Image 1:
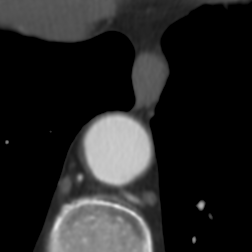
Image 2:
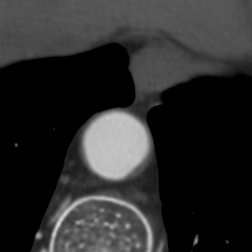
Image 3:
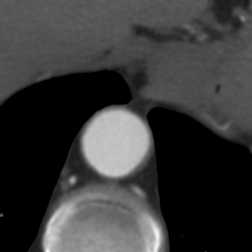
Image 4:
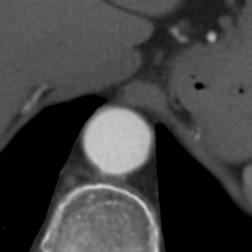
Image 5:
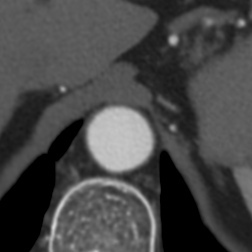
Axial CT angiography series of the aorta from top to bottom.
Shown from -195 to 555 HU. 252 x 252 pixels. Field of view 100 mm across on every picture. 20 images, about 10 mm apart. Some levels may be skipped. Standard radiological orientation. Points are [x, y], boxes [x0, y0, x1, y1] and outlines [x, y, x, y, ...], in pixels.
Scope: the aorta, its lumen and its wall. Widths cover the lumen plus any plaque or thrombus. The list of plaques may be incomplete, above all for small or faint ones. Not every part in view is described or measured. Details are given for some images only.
Image 3. Aorta outline [107, 109, 126, 109, 136, 114, 148, 128, 151, 141, 148, 160, 132, 174, 104, 176, 83, 154, 81, 138, 88, 123, 99, 112]: not aneurysmal, dissected or narrowed, 28 x 27 mm.
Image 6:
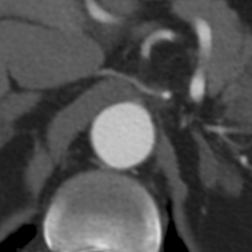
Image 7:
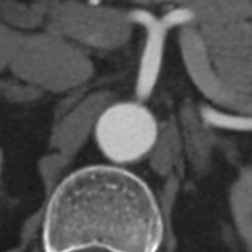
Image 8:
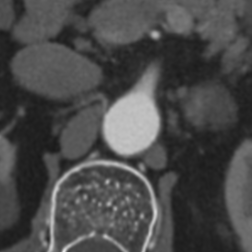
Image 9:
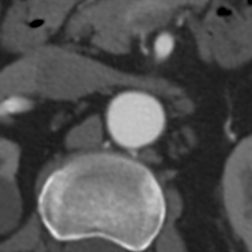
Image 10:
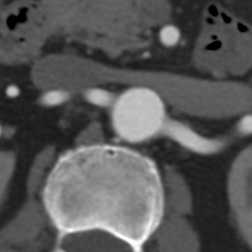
Image 8. Aorta outline [123, 96, 152, 102, 160, 117, 160, 128, 153, 142, 131, 155, 122, 155, 113, 150, 103, 136, 103, 111]: not aneurysmal, dissected or narrowed, diameter about 23 mm.
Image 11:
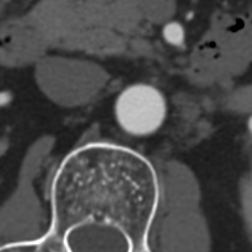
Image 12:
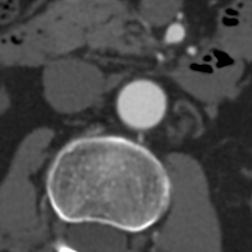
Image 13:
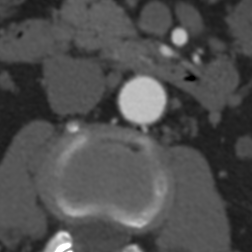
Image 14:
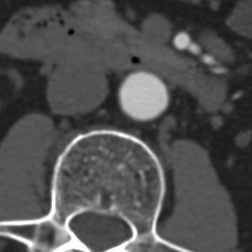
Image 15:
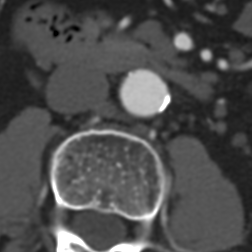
Image 11. Abdominal aorta outline [131, 85, 150, 85, 165, 101, 163, 120, 151, 132, 127, 132, 117, 120, 115, 104, 118, 96]: single lumen, without aneurysm or stenosis, measuring 20 by 19 mm.
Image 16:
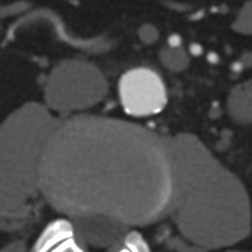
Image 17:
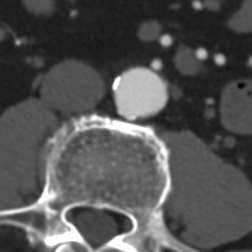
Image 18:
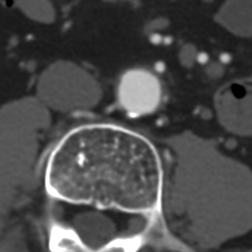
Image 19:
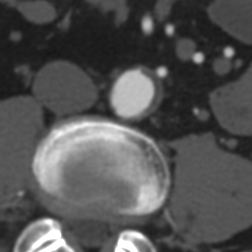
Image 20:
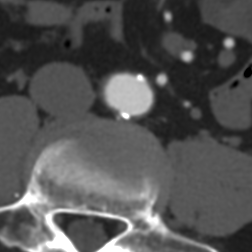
Image 18. Abdominal aorta outline [132, 69, 151, 72, 165, 88, 161, 105, 140, 117, 131, 117, 118, 104, 120, 77]: not aneurysmal, dissected or narrowed, about 19 mm across. Calcified plaque: [133, 114], along the posterior wall.
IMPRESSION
No aneurysm, dissection or stenosis on these images. Atherosclerosis, with calcified and non-calcified wall material.